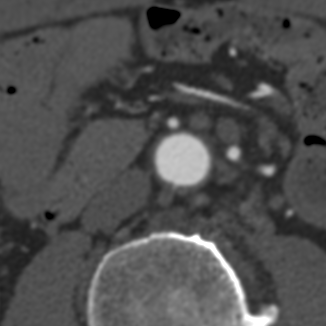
Transverse CT angiogram image through the abdomen.
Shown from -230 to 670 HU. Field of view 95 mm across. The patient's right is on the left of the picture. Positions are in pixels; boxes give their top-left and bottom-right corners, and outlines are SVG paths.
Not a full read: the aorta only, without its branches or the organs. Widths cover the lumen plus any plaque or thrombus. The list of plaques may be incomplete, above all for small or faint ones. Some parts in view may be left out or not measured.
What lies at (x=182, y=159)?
Patent lumen of the abdominal aorta.
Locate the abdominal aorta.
x1=156 y1=134 x2=208 y2=186.
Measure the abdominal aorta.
Measuring 16 by 15 mm.
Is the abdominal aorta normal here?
No aneurysm, dissection or stenosis.
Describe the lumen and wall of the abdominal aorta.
Patent lumen: about 450 HU.